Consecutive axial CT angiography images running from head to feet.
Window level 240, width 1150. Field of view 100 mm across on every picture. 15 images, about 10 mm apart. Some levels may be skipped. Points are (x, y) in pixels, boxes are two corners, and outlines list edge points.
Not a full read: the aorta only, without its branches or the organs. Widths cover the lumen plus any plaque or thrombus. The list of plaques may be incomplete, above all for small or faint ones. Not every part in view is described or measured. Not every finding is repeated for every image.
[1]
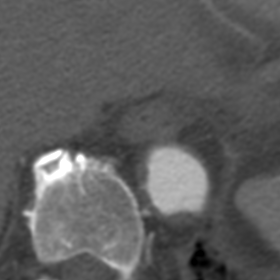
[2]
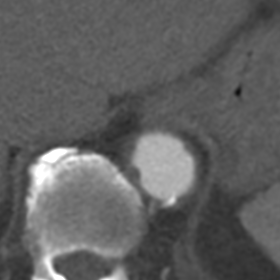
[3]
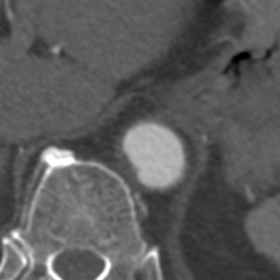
Image 1. Aorta (139, 146)-(213, 223): not aneurysmal, dissected or narrowed, about 25 mm wide, cut at a slant. Lumen: (176, 181). Non-calcified wall material: (183, 217), on the posterior side; (210, 196), on the left posterior side.
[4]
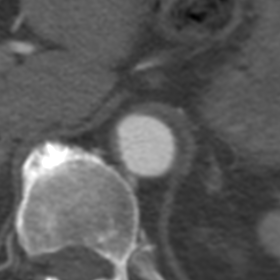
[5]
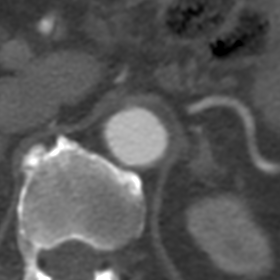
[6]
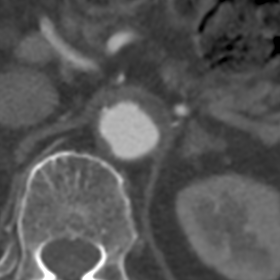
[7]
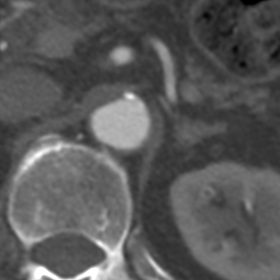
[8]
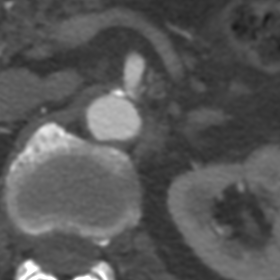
Image 8. Abdominal aorta (87, 87)-(140, 139): no aneurysm, dissection or stenosis, 20 x 19 mm. Wall calcification: (119, 93), along the anterior wall.
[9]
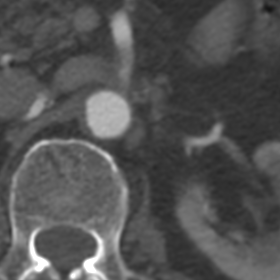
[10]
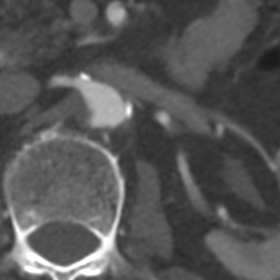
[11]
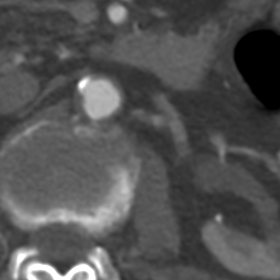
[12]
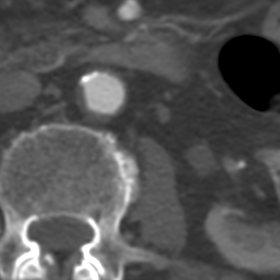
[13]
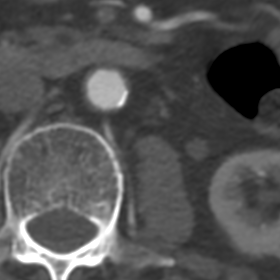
Image 9. Abdominal aorta (83, 89)-(136, 143): no aneurysm, dissection or stenosis, measuring 20 by 19 mm. Lumen: (108, 114).
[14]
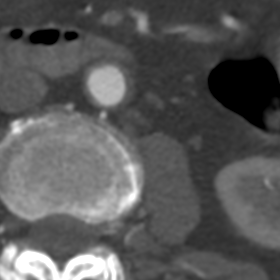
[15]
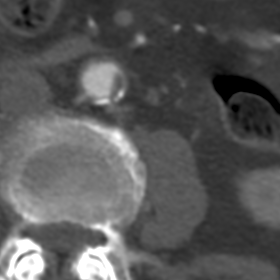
Image 14. Abdominal aorta (87, 65)-(134, 111): no aneurysm, dissection or stenosis, measuring 18 by 16 mm. Lumen: (107, 85). Non-calcified wall material: (129, 95), along the left posterior wall.
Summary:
No aneurysm, dissection or stenosis on these images. Atherosclerosis, with calcified plaque and non-calcified plaque or thrombus.